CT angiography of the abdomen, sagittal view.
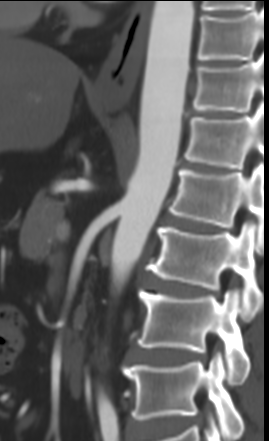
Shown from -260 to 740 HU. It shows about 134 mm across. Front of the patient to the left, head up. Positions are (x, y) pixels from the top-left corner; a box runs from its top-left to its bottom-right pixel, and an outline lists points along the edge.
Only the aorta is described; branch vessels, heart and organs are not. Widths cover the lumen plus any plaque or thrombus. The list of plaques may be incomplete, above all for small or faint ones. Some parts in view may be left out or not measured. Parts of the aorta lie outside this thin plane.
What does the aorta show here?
Aorta from the descending thoracic part to the abdominal part: outline (155, 1) (193, 1) (190, 69) (186, 80) (181, 133) (173, 176) (158, 216) (147, 235) (139, 259) (134, 263) (122, 284) (115, 284) (111, 250) (119, 221) (119, 202) (125, 194) (127, 180) (133, 172) (139, 153) (140, 100) (147, 59) (148, 33)
- finding: not aneurysmal, dissected or narrowed
- size: up to about 22 mm wide on this picture